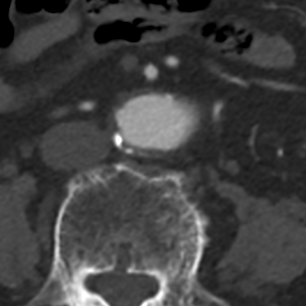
Axial CT angiogram image of the abdomen.
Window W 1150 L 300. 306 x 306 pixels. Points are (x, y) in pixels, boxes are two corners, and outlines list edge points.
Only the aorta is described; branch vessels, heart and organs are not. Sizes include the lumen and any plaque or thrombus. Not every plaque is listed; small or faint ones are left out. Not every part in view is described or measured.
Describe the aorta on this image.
[{"segment": "abdominal aorta", "location": "(110, 89)-(194, 159)", "finding": "not aneurysmal, dissected or narrowed", "lumen": "outline (143, 95) (156, 95) (171, 105) (182, 105) (192, 117) (185, 135) (173, 147) (142, 147) (121, 139) (117, 112) (125, 109) (127, 102), near 440 HU", "calcified plaque": "(118, 139), on the right posterior side"}]